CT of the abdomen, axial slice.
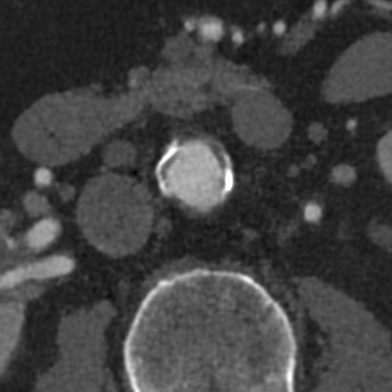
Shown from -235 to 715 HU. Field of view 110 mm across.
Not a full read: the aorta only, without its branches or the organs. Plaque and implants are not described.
The image passes through the abdominal aorta.
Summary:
Arterial phase. Attenuation in the aorta is near 380 HU. No aneurysm or dissection.